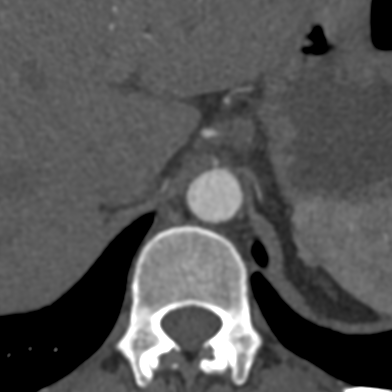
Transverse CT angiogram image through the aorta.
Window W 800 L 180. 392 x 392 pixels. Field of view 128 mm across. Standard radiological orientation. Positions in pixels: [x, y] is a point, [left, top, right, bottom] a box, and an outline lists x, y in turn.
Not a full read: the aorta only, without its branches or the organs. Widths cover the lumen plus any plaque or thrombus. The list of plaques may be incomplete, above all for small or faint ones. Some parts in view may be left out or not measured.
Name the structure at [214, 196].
Lumen of the aorta.
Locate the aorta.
[188, 170, 241, 220].
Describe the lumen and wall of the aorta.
Lumen: near 320 HU.
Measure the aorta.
Diameter about 17 mm.
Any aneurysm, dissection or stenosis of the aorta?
Unremarkable.